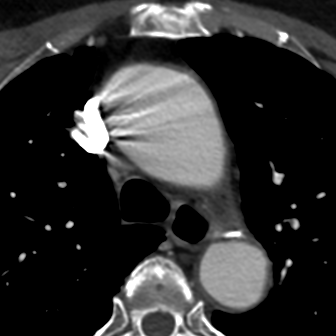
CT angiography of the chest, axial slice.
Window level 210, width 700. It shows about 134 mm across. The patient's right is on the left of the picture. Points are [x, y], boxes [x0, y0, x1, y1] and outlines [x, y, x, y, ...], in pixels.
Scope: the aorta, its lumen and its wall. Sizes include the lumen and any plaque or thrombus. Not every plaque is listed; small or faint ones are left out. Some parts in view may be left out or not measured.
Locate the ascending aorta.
[99, 64, 225, 189].
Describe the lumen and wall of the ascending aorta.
Contrast-filled lumen: about 320 HU.
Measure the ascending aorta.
Short axis about 40 mm (oblique cut).
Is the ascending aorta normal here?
Mild dilatation; no dissection or stenosis.
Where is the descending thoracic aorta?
[194, 230, 272, 311].
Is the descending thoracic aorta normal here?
Mildly dilated; no dissection or stenosis.
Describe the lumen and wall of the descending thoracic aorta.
Contrast-filled lumen: outline [231, 240, 257, 247, 262, 250, 268, 262, 262, 294, 255, 303, 245, 308, 223, 305, 199, 281, 199, 266, 208, 247, 212, 243]. Non-calcified plaque or thrombus: [252, 240], on the left anterior side. Calcified plaque: [235, 234], on the anterior side.
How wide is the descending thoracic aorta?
32 x 30 mm.